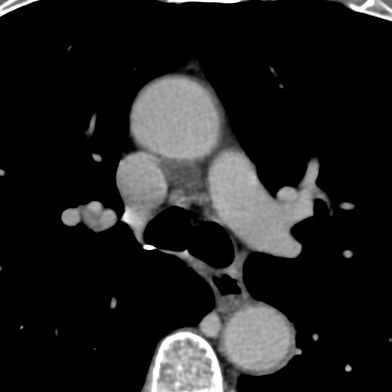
Axial CT image of the chest.
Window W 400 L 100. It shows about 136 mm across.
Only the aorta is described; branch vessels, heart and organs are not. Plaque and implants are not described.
In view: ascending aorta and descending aorta.
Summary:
This is a venous-phase CT. Attenuation in the aorta is near 160 HU. No aneurysm or dissection.